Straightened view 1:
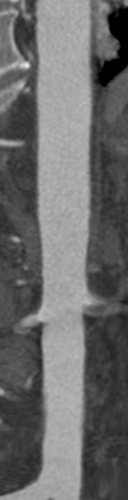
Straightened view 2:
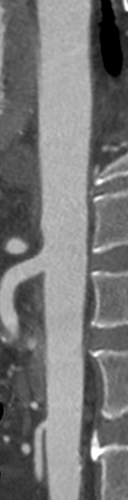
Straightened (curved planar) CT angiogram reformats of the aorta in two planes at right angles.
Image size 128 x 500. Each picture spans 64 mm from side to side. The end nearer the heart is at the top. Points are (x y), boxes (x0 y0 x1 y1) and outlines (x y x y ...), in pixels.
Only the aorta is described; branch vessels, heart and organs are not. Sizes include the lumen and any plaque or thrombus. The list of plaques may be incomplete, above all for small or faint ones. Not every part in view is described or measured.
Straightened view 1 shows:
Aorta from the descending thoracic part to the abdominal part: (27 0 90 499)
- finding: not aneurysmal, dissected or narrowed
- size: up to about 26 mm wide on this picture
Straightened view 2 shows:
Aorta from the descending thoracic part to the abdominal part: (39 0 90 499)
- finding: no aneurysm, dissection or stenosis
- size: greatest width here about 25 mm
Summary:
No aneurysm, dissection or stenosis here.